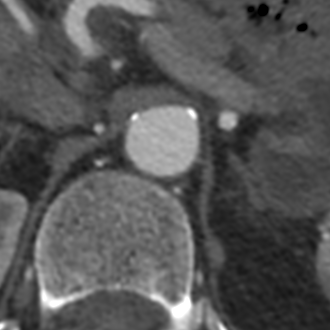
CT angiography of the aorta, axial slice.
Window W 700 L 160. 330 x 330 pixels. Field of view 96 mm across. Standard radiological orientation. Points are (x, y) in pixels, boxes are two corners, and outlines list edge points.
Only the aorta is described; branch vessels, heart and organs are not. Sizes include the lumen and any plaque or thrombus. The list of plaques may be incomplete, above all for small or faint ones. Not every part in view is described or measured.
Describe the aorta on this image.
Aorta: (128, 108)-(196, 174)
- finding: single lumen, without aneurysm or stenosis
- size: 22 x 20 mm
- patent lumen: near 280 HU
- wall calcification: (134, 117), on the right anterior side; (191, 112), on the left anterior side